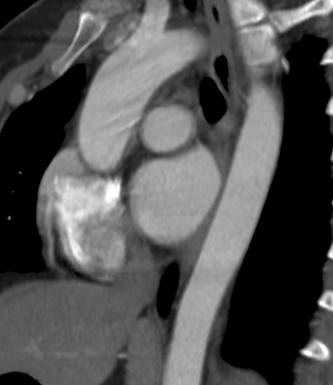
CT angiography, oblique sagittal view along the aortic arch.
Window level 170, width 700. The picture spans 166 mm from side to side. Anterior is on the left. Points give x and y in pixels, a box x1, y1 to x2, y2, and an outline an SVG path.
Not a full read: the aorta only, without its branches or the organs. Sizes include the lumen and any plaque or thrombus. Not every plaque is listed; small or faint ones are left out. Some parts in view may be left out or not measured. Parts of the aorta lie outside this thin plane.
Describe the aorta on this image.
[{"segment": "aorta from the ascending part to the arch", "location": "outline M144 17L163 20L165 32L190 33L200 48L192 59L155 87L114 164H96L79 149L83 108L102 65L120 48L122 40L132 36Z", "finding": "normal", "size": "up to about 28 mm wide on this picture"},
{"segment": "aorta from the descending thoracic part to the diaphragm", "location": "outline M256 85L266 90L270 99L275 103L279 127L275 158L264 196L249 239L216 305L210 328L207 331L198 384H164L181 301L193 276L225 190L238 141L247 118L250 98Z", "finding": "normal", "size": "up to about 20 mm wide on this picture"}]